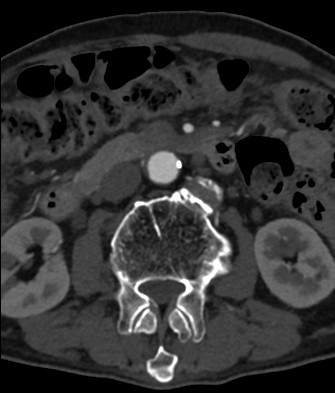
Transverse CT angiography image through the abdomen.
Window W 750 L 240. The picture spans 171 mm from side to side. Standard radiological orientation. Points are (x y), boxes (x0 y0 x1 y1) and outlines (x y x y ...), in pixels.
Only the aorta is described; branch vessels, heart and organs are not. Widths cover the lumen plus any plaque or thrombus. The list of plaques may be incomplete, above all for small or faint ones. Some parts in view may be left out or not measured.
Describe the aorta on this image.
Abdominal aorta (149 153 180 181): no aneurysm, dissection or stenosis, diameter about 15 mm. Calcified plaque: (179 164), along the left wall.